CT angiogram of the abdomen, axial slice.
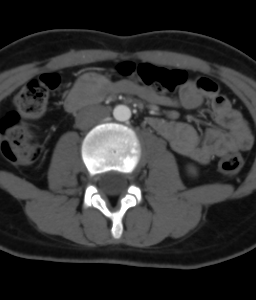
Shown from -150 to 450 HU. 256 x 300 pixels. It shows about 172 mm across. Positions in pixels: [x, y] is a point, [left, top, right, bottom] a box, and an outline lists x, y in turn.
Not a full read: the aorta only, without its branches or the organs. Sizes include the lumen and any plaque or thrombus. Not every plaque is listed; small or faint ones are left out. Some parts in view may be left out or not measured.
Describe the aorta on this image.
Abdominal aorta outline [118, 106, 125, 106, 129, 110, 129, 117, 126, 120, 119, 120, 114, 116, 114, 110]: not aneurysmal, dissected or narrowed, 11 x 10 mm. Patent lumen: about 280 HU.